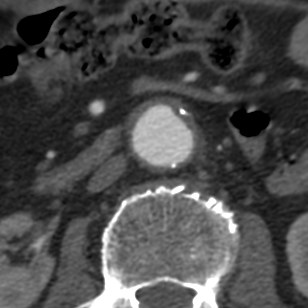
Axial CT angiography image of the abdomen.
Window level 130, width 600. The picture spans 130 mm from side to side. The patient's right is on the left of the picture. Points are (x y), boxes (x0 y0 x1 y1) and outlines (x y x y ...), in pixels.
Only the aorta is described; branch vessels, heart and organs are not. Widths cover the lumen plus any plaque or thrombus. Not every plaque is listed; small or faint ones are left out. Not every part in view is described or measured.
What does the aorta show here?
Abdominal aorta: outline (155 99 170 99 182 104 193 115 198 127 198 142 193 154 182 165 170 170 155 170 139 162 128 143 128 126 135 111)
- finding: aneurysm
- size: diameter about 30 mm
- contrast-filled lumen: outline (161 104 168 106 191 133 190 152 173 166 150 163 140 157 132 144 132 132 139 118 150 107)
- non-calcified plaque or thrombus: outline (155 99 170 99 181 105 175 113 168 105 161 103 150 106 138 118 130 133 133 136 128 138 129 122 135 111), on the right anterior side; outline (191 114 198 127 198 142 194 149 191 130 178 117 183 115 188 118), on the left side
- wall calcification: (182 111), on the left anterior side